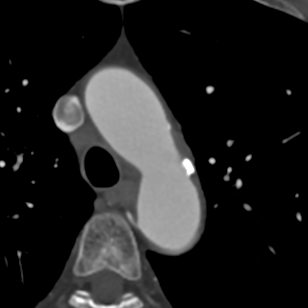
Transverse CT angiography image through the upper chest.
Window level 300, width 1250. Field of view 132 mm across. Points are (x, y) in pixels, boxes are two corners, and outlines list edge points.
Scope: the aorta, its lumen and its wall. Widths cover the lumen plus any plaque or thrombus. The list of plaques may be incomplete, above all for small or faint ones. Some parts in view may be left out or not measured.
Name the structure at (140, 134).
Patent lumen of the aortic arch.
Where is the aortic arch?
Outline (106, 69) (126, 70) (152, 91) (164, 116) (172, 122) (171, 138) (177, 154) (184, 156) (192, 165) (189, 180) (199, 202) (199, 220) (192, 237) (180, 249) (161, 246) (148, 238) (139, 227) (139, 195) (143, 173) (106, 139) (87, 108) (87, 85) (98, 72).
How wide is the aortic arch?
Cut lengthwise, about 28 mm wide.
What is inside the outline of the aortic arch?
Patent lumen: about 470 HU. Wall calcification: (190, 169).
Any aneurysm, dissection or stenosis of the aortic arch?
No aneurysm, dissection or stenosis.